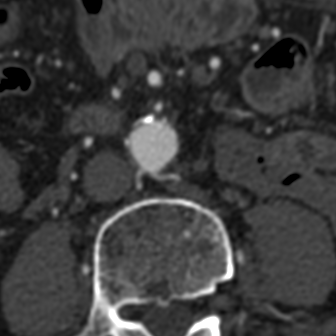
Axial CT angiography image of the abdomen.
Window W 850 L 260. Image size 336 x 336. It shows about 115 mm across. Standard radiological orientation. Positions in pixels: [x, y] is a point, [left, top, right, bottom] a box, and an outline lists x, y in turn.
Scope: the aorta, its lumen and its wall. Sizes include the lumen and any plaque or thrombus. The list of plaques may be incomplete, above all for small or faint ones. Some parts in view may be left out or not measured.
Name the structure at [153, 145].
Contrast-filled lumen of the abdominal aorta.
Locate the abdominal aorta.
[122, 114, 176, 170].
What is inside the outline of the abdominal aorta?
Contrast-filled lumen: about 380 HU. Wall calcification: [148, 119], along the anterior wall.
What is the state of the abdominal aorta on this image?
Not aneurysmal, dissected or narrowed.
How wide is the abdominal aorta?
Diameter about 18 mm.